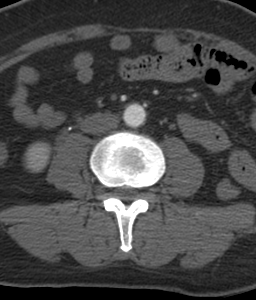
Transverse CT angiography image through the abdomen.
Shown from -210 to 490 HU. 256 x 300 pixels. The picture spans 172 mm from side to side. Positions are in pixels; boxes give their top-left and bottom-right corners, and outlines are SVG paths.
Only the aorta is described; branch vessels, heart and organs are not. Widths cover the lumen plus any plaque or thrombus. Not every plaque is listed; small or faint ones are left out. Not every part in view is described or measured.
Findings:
Abdominal aorta outline M130 105H138L144 111L143 120L137 125H129L124 119V113Z: no aneurysm, dissection or stenosis, about 14 mm across. Patent lumen: near 290 HU.
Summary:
No aneurysm, dissection or stenosis here.